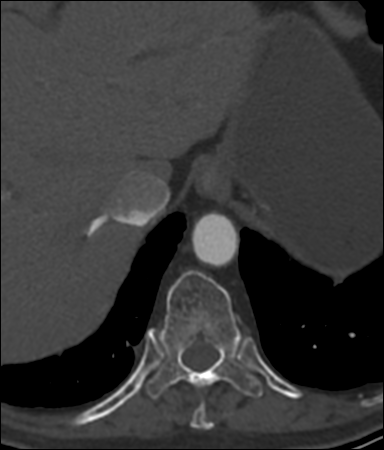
Axial CT angiography image of the aorta.
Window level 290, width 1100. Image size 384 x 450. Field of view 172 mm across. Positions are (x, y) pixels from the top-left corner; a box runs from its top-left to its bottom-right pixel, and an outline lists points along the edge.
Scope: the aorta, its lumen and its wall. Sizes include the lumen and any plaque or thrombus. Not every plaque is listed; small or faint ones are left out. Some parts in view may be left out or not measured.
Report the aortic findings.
Aorta: (195, 216)-(234, 263)
- finding: not aneurysmal, dissected or narrowed
- size: measuring 22 by 18 mm